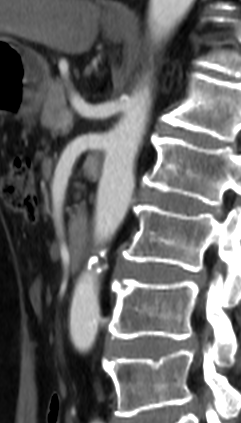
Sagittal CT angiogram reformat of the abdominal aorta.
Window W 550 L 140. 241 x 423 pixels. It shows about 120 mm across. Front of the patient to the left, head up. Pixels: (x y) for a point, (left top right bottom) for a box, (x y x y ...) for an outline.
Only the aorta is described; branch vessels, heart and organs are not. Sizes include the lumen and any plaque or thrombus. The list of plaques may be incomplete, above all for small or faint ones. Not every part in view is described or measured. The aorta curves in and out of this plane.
Findings:
Descending thoracic aorta outline (151 0 194 1 187 8 186 13 181 16 179 25 175 26 171 33 162 35 160 38 153 38 148 20): no aneurysm, dissection or stenosis, only partly in this plane.
Abdominal aorta outline (142 82 148 82 151 95 142 145 134 156 133 192 103 252 107 266 97 292 99 323 94 339 88 348 79 350 69 325 72 299 94 236 103 162 112 130 122 115 116 105 121 94 132 92): not aneurysmal, dissected or narrowed, only partly in this plane. Non-calcified plaque or thrombus: outline (91 237 94 237 97 242 105 242 106 248 99 248 96 253 89 253 86 248); (103 262). Wall calcification: (94 259); (98 270); (102 254).
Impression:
No aneurysm, dissection or stenosis here. Atherosclerosis, with calcified and non-calcified wall material.